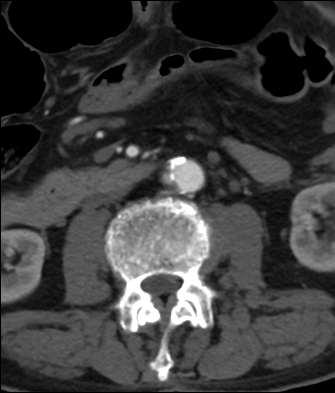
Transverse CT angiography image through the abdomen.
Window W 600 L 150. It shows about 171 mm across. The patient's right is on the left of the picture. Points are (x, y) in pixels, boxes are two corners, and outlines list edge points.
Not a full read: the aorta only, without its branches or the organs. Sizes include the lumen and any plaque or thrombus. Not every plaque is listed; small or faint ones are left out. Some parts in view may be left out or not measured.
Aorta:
Abdominal aorta (161, 155)-(205, 197): wall thickening from plaque or thrombus, without a tight stenosis, 23 x 22 mm. Lumen: (188, 177), 50% of the cross-section, about 300 HU. Non-calcified wall material: outline (163, 178) (169, 183) (174, 182) (181, 193) (193, 191) (194, 194) (180, 197) (170, 193) (162, 183), along the right posterior wall. Calcified plaque: (172, 176), along the right wall; (180, 160), along the right anterior wall.
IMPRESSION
Wall thickening (plaque or thrombus) of the abdominal aorta. Calcified plaque.